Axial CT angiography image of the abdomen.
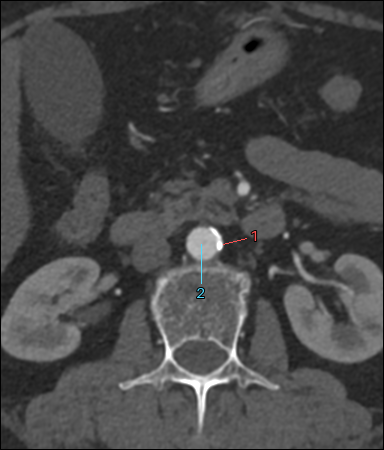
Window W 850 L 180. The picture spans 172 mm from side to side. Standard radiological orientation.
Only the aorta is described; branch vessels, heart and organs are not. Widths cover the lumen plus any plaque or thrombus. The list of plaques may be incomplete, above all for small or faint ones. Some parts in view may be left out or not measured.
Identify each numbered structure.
1. Wall calcification in the abdominal aorta.
2. Contrast-filled lumen of the abdominal aorta.
No aneurysm, dissection or stenosis here. Atherosclerosis, with aortic wall calcification.